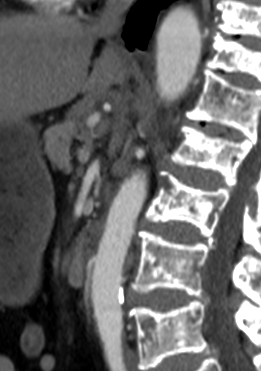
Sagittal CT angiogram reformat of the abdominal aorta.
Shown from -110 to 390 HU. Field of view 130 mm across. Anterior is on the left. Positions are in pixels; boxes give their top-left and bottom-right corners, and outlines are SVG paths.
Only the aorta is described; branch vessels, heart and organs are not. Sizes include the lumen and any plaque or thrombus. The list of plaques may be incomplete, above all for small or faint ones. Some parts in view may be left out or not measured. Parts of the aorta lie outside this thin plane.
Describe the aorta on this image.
Aorta from the descending thoracic part to the diaphragm: outline M169 5H192L187 9L191 12L196 25L202 28L199 35V58L186 85L173 98L161 95L157 70L158 35L163 22L175 10L169 8Z
- finding: single lumen, without aneurysm or stenosis
- size: greatest width here about 20 mm
- non-calcified wall material: (x=178, y=7), about 90 HU
Abdominal aorta: outline M133 175H144V196L132 227V241L127 244L121 265L120 286L123 288L124 301L120 305L119 312L120 333L101 334L95 315L92 286L94 265L102 241L100 238L102 215L109 211V205L118 196L121 187Z
- finding: not aneurysmal, dissected or narrowed
- size: greatest width here about 16 mm
- non-calcified wall material: (x=105, y=218), about 60 HU
- calcified plaque: (x=121, y=299)